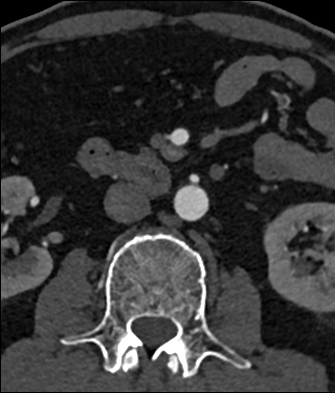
CT angiogram of the abdomen, axial slice.
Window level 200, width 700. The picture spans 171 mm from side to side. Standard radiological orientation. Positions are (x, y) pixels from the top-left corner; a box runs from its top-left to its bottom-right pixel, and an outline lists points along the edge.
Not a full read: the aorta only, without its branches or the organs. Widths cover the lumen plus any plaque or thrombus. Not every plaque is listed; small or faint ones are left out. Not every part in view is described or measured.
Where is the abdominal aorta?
Outline (185, 187) (200, 189) (207, 199) (205, 211) (197, 218) (184, 218) (176, 209) (176, 196).
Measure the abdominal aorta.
About 17 mm across.
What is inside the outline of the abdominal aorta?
Patent lumen: near 330 HU.
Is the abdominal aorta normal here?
No aneurysm, dissection or stenosis.